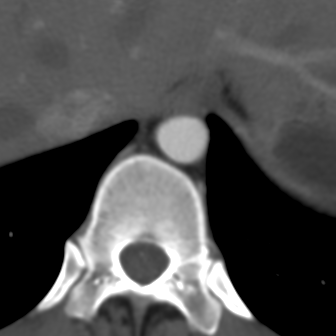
Axial CT angiography image of the aorta.
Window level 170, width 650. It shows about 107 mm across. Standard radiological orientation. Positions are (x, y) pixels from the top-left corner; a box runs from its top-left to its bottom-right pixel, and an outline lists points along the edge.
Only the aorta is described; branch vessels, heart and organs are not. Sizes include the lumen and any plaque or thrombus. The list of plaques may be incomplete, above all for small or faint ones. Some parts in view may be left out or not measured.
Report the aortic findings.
Aorta (159, 118)-(204, 159): unremarkable, 15 x 13 mm.